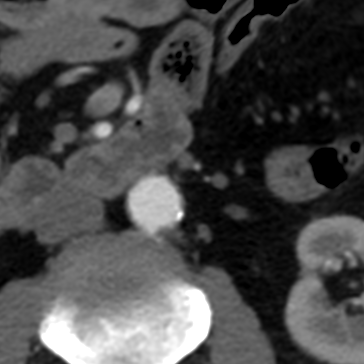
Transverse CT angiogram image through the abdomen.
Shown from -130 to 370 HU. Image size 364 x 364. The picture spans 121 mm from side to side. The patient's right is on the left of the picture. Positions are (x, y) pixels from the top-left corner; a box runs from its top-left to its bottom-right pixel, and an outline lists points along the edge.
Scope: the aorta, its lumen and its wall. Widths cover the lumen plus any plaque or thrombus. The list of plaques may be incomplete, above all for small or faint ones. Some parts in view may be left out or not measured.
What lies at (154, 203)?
Lumen of the abdominal aorta.
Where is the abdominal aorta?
(129, 177)-(181, 230).
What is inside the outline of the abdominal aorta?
Lumen: near 250 HU.
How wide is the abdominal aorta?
18 x 17 mm.
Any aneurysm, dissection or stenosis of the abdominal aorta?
Single lumen, without aneurysm or stenosis.